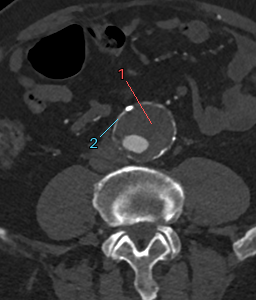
Transverse CT angiography image through the abdomen.
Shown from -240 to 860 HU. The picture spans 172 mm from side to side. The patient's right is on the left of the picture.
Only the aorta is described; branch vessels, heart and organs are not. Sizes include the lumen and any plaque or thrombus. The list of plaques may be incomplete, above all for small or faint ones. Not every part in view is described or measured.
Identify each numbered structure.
1. Non-calcified wall material in the abdominal aorta.
2. Calcified plaque in the abdominal aorta.
Aneurysm of the abdominal aorta. Calcified plaque and non-calcified plaque or thrombus.